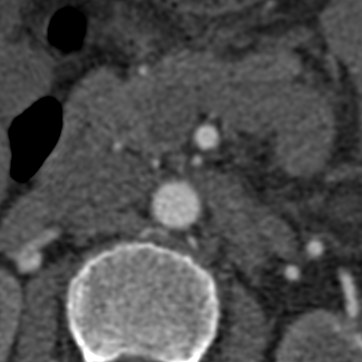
CT angiography of the abdomen, axial slice.
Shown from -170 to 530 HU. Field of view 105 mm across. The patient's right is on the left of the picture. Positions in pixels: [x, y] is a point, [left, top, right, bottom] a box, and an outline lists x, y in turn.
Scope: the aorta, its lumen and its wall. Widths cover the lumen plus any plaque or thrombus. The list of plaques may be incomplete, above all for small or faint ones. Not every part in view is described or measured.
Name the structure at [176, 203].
Patent lumen of the abdominal aorta.
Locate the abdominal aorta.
Outline [173, 180, 185, 180, 199, 199, 199, 213, 185, 225, 166, 225, 154, 213, 156, 190].
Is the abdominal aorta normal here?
Not aneurysmal, dissected or narrowed.
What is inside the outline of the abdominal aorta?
Patent lumen: about 300 HU.
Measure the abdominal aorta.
Measuring 14 by 13 mm.